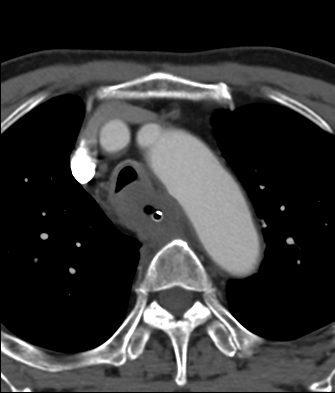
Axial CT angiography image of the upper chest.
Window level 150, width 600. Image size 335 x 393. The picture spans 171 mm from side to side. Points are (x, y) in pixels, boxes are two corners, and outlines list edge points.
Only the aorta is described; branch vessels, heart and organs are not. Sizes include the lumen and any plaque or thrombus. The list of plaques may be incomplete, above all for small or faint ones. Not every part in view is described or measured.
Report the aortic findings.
[{"segment": "aortic arch", "location": "outline (168, 131) (180, 131) (198, 140) (230, 176) (239, 190) (257, 237) (257, 256) (249, 270) (233, 273) (210, 255) (187, 212) (153, 170) (149, 154)", "finding": "no aneurysm, dissection or stenosis", "size": "seen along its length, about 28 mm in width", "contrast-filled lumen": "about 250 HU"}]